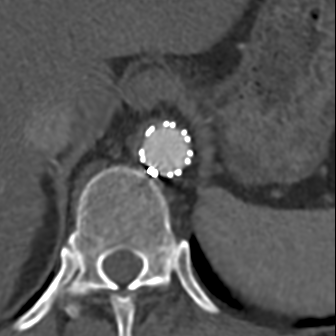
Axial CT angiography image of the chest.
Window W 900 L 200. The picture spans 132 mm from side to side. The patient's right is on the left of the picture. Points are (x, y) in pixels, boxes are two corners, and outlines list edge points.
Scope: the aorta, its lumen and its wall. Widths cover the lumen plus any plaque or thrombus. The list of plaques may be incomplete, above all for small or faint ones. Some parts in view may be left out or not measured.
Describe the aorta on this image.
[{"segment": "descending thoracic aorta", "location": "(134, 117)-(190, 174)", "finding": "not aneurysmal, dissected or narrowed", "size": "measuring 23 by 22 mm", "lumen": "(166, 148)", "non-calcified wall material": "(150, 126), along the right anterior wall"}]